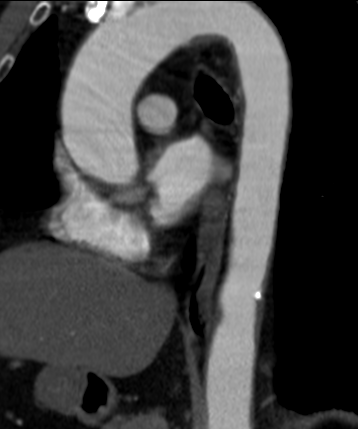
Oblique sagittal (candy-cane) CT angiogram reformat of the thoracic aorta.
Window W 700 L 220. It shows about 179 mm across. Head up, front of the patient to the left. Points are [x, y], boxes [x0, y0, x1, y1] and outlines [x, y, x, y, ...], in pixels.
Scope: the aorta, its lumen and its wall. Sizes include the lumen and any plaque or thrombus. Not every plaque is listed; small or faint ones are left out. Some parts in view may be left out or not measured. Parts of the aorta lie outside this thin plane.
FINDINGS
Aorta from the ascending part to the diaphragm [62, 1, 291, 428]: no dissection or stenosis seen; the true width is hard to judge on this cut, greatest width here about 34 mm. Non-calcified wall material: outline [218, 304, 221, 306, 222, 319, 216, 325, 213, 318]; [241, 126]; outline [260, 298, 262, 300, 260, 329, 255, 334, 256, 300]. Calcified plaque: [258, 295].
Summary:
No dissection or stenosis here. Atherosclerosis, with calcified and non-calcified wall material.